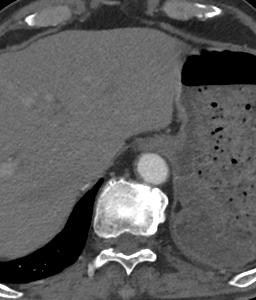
CT angiography of the aorta, axial slice.
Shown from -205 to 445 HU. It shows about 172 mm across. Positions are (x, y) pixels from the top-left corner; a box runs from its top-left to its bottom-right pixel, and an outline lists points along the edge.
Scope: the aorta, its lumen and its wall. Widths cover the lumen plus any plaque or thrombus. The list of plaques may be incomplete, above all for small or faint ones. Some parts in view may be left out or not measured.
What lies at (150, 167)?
Contrast-filled lumen of the aorta.
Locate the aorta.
(138, 154)-(166, 182).
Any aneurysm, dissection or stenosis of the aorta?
Not aneurysmal, dissected or narrowed.
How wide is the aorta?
21 x 18 mm.
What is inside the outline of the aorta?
Contrast-filled lumen: about 260 HU.